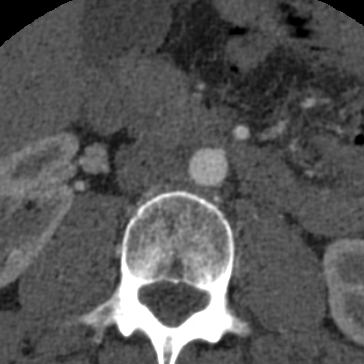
Transverse CT image through the abdomen.
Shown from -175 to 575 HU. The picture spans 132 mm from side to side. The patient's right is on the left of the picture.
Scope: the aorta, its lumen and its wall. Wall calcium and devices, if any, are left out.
The image passes through the abdominal aorta.
Conclusion:
Contrast-enhanced, arterial phase. The aortic blood measures about 290 HU. Normal aorta.